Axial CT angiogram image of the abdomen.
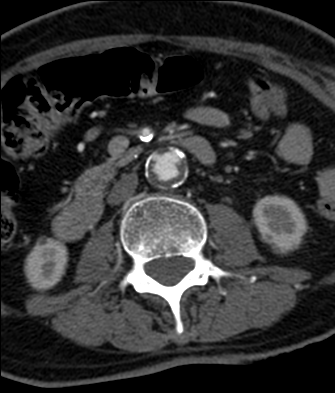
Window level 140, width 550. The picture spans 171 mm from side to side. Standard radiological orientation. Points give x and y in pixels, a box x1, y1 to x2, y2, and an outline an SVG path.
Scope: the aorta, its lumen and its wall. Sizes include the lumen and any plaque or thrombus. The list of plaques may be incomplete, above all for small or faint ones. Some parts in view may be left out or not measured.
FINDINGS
Abdominal aorta x1=145 y1=148 x2=186 y2=186: wall thickened by plaque or thrombus, with at most mild narrowing of the lumen, 22 x 20 mm. Patent lumen: (x=166, y=166), 45% of the cross-section. Non-calcified plaque or thrombus: (x=161, y=151), on the anterior side; outline M183 159L185 161L184 172L181 178L171 185L159 184L148 171L149 163L154 160L155 164L152 170L160 181L162 179L166 181L178 175L176 164Z, on the posterior side. Calcified plaque: (x=147, y=163), on the right side; (x=175, y=185), along the left posterior wall; (x=180, y=154), on the left anterior side.
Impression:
Wall thickening (plaque or thrombus) of the abdominal aorta. Aortic wall calcification.